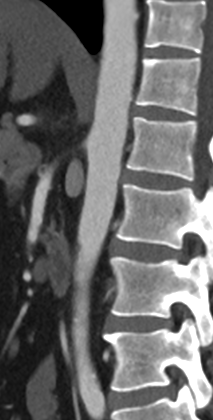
Sagittal CT angiogram reformat of the abdominal aorta.
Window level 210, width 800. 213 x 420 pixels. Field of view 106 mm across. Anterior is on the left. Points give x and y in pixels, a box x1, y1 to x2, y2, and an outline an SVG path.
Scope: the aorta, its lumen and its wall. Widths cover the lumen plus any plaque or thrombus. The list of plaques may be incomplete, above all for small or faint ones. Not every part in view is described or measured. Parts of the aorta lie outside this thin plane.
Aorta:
Aorta from the descending thoracic part to the abdominal part outline M105 0H134L135 71L113 210L87 278L79 281L78 256L74 254V247L80 242L79 226L87 189L86 140L95 119L105 42Z: single lumen, without aneurysm or stenosis, up to about 18 mm wide on this picture. Non-calcified wall material: (x=77, y=249), about 90 HU.
Abdominal aorta outline M79 299L86 301L83 323L86 331L85 352L97 386L102 392L103 402H85L80 393L77 361L73 358L77 356L74 341L76 324L73 317L77 315Z: single lumen, without aneurysm or stenosis, only partly in this plane.
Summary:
No aneurysm, dissection or stenosis here. Atherosclerosis, with non-calcified plaque or thrombus.